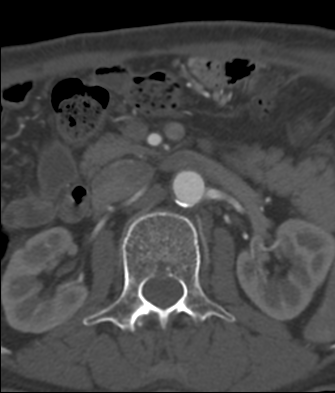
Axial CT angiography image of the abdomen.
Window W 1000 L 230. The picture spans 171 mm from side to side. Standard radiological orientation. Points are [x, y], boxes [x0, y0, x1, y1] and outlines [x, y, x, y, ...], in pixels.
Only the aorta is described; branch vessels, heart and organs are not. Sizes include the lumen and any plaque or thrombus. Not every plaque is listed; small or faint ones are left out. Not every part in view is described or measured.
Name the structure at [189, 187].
Contrast-filled lumen of the abdominal aorta.
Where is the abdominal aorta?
Outline [182, 172, 197, 174, 203, 183, 203, 194, 192, 207, 183, 207, 176, 201, 174, 180].
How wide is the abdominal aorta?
Measuring 19 by 15 mm.
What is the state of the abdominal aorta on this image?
Single lumen, without aneurysm or stenosis.
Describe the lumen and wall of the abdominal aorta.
Contrast-filled lumen: near 380 HU. Calcified plaque: [184, 205], on the posterior side.